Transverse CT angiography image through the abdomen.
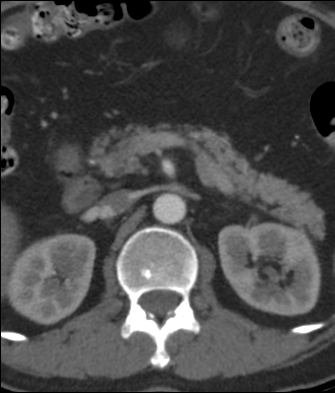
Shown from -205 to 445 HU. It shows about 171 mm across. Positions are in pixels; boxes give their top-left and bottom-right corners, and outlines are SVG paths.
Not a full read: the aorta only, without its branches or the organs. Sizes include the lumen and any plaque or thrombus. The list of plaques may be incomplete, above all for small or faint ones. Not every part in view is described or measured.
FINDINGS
Abdominal aorta x1=155 y1=195 x2=184 y2=222: not aneurysmal, dissected or narrowed, 16 x 14 mm. Contrast-filled lumen: near 250 HU.
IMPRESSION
No aneurysm, dissection or stenosis here.